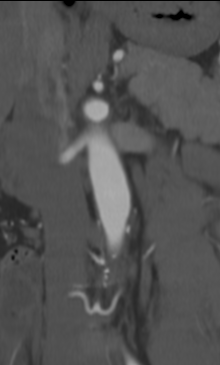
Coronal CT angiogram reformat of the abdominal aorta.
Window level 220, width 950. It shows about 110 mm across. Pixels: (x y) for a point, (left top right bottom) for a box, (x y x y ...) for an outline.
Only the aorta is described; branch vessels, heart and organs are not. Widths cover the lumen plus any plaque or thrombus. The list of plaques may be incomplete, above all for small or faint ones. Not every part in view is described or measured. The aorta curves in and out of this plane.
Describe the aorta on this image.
[{"segment": "abdominal aorta", "location": "outline (93 128 101 128 109 138 117 153 129 190 129 212 125 221 128 223 128 228 124 230 117 247 110 247 104 227 97 221 100 217 89 172 89 148 78 146 78 140 86 133 90 133)", "finding": "single lumen, without aneurysm or stenosis", "size": "greatest width here about 17 mm"}]